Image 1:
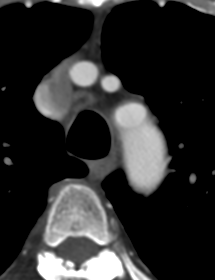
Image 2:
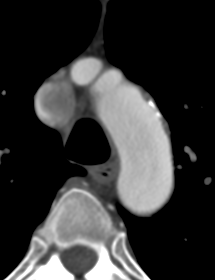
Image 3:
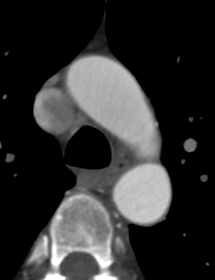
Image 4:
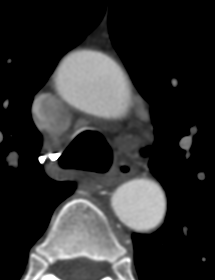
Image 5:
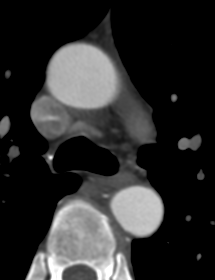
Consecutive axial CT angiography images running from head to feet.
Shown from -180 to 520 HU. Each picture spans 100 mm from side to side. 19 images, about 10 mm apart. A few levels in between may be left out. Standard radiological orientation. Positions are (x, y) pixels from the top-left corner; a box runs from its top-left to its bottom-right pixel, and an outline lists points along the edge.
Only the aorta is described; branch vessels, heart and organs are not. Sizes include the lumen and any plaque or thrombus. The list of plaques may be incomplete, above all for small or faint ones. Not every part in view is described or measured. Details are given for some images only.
Image 5. Ascending aorta (49, 44)-(115, 107): not aneurysmal, dissected or narrowed, 32 x 29 mm. Descending aorta (111, 187)-(161, 235): no aneurysm, dissection or stenosis, measuring 24 by 22 mm.
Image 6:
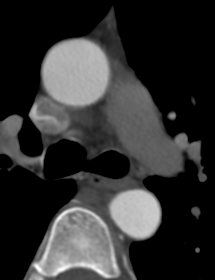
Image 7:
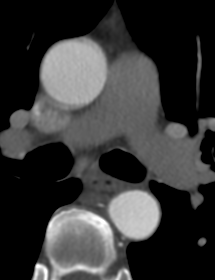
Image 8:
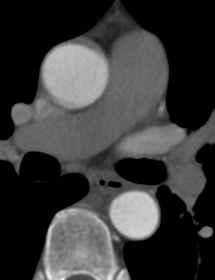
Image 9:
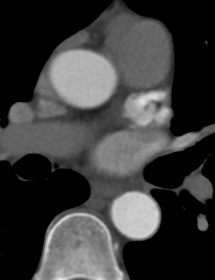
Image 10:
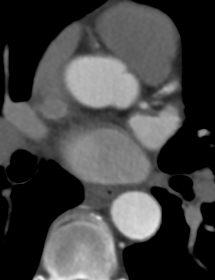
Image 8. Ascending aorta (43, 46)-(106, 105): single lumen, without aneurysm or stenosis, about 29 mm across. Descending aorta (110, 191)-(156, 238): not aneurysmal, dissected or narrowed, measuring 22 by 21 mm.
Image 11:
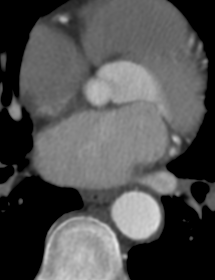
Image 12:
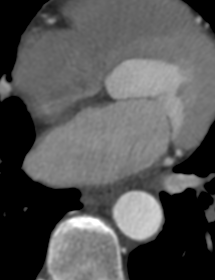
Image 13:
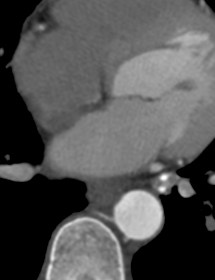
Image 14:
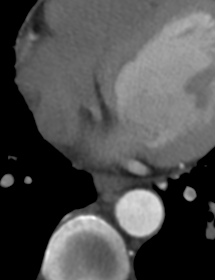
Image 13. Descending aorta (114, 191)-(161, 238): single lumen, without aneurysm or stenosis, diameter about 22 mm.
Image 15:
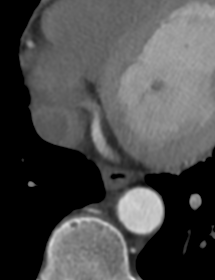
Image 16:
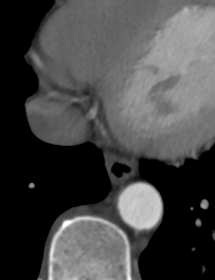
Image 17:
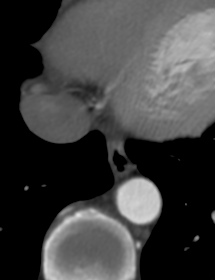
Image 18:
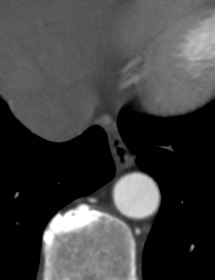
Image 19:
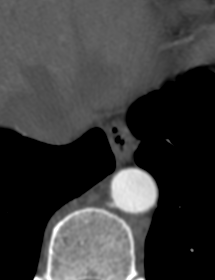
Image 17. Descending aorta (117, 178)-(159, 222): no aneurysm, dissection or stenosis, diameter about 20 mm.
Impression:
No aneurysm, dissection or stenosis on these images. Atherosclerosis, with aortic wall calcification.